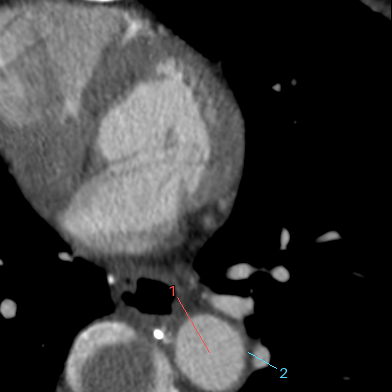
Axial CT angiogram image of the chest.
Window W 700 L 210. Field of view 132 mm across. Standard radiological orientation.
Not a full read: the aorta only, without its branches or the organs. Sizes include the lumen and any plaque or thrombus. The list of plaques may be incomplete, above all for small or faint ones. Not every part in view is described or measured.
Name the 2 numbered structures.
1. Patent lumen of the descending aorta.
2. Non-calcified wall material in the descending aorta.
No aneurysm, dissection or stenosis here. Atherosclerosis, with non-calcified plaque or thrombus.